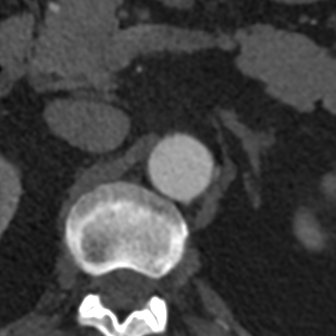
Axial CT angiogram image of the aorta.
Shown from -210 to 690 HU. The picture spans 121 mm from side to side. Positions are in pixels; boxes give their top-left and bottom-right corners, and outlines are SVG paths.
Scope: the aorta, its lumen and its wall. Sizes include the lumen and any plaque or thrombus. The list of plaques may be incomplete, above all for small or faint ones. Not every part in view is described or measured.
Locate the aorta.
x1=149 y1=135 x2=212 y2=199.
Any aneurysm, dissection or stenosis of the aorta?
Normal.
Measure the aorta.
Measuring 24 by 23 mm.
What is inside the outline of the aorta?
Lumen: near 350 HU.